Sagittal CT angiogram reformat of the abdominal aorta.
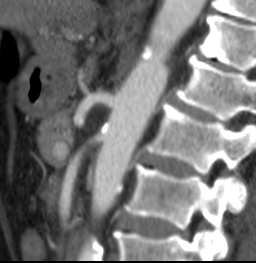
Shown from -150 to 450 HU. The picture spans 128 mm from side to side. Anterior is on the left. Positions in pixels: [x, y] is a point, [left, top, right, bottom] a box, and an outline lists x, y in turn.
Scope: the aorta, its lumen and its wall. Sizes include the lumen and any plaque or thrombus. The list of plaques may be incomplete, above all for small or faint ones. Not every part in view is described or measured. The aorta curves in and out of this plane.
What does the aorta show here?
Aorta from the descending thoracic part to the abdominal part outline [166, 0, 204, 1, 165, 53, 162, 61, 166, 70, 165, 84, 134, 143, 119, 183, 121, 191, 105, 209, 96, 209, 95, 170, 106, 123, 112, 114, 112, 103, 141, 61, 147, 45, 152, 44, 152, 33]: no aneurysm, dissection or stenosis, up to about 19 mm wide on this picture. Calcified plaque: [105, 129]; [146, 55].